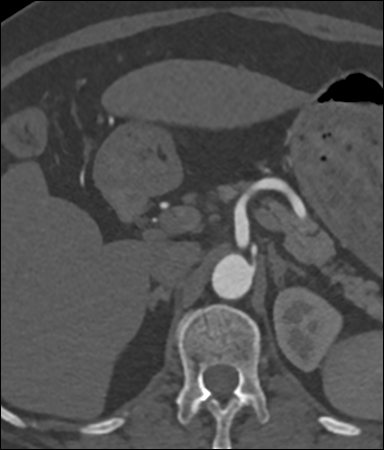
CT angiogram of the abdomen, axial slice.
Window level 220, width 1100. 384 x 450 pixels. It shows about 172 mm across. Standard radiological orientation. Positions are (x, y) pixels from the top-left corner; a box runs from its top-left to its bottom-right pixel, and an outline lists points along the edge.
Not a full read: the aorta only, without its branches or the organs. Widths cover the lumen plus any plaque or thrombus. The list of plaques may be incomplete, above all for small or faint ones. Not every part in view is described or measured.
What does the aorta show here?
Abdominal aorta: outline (228, 254) (239, 254) (255, 262) (249, 289) (236, 299) (219, 296) (212, 284) (212, 273) (216, 264)
- finding: normal
- size: measuring 22 by 18 mm
- lumen: about 440 HU